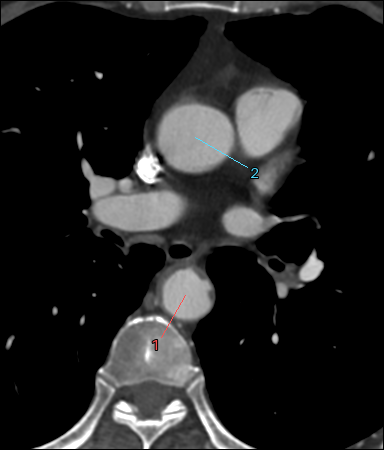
CT angiogram of the chest, axial slice.
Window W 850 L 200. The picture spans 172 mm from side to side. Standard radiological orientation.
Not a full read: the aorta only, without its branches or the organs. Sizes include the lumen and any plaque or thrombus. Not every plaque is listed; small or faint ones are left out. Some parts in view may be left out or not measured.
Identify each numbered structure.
1. Contrast-filled lumen of the descending aorta.
2. Contrast-filled lumen of the proximal ascending aorta.
No aneurysm, dissection or stenosis here. Atherosclerosis, with non-calcified plaque or thrombus.